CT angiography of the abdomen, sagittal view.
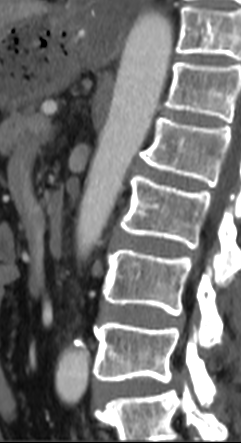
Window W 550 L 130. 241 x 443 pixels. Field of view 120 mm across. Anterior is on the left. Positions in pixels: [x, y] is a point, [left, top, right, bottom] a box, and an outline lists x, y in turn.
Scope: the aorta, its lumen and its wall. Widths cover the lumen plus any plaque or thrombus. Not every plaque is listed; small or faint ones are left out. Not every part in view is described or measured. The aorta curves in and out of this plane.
Aorta:
Aorta from the descending thoracic part to the abdominal part outline [149, 7, 164, 7, 171, 19, 171, 51, 165, 90, 158, 98, 150, 125, 125, 170, 120, 189, 98, 235, 100, 242, 93, 248, 80, 250, 76, 221, 78, 206, 86, 191, 84, 186, 110, 111, 122, 51, 130, 31]: single lumen, without aneurysm or stenosis, up to about 24 mm wide on this picture. Non-calcified wall material: outline [149, 7, 164, 7, 171, 21, 167, 21, 158, 13, 149, 12, 147, 10], about 60 HU.
Abdominal aorta [57, 338, 88, 396]: single lumen, without aneurysm or stenosis, greatest width here about 14 mm. Non-calcified wall material: outline [69, 339, 72, 340, 73, 347, 63, 352, 62, 348], near 40 HU. Wall calcification: [77, 343].
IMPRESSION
No aneurysm, dissection or stenosis here. Atherosclerosis, with calcified plaque and non-calcified plaque or thrombus.